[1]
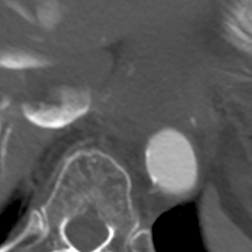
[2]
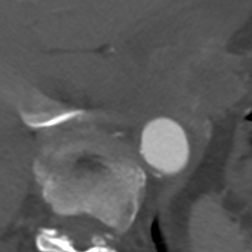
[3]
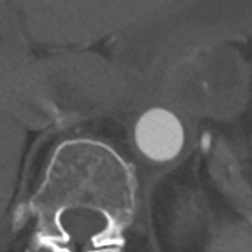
Consecutive axial CT angiogram images running from head to feet.
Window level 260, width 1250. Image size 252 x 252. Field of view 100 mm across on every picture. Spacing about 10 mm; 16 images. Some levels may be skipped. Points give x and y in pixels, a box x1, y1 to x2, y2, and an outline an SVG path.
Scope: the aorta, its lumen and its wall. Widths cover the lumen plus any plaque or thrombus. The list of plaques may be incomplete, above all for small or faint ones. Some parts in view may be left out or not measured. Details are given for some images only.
Image 2. Aorta x1=134 y1=118 x2=187 y2=180: no aneurysm, dissection or stenosis, about 23 mm across. Contrast-filled lumen: (x=165, y=144). Non-calcified wall material: (x=146, y=167), on the right posterior side.
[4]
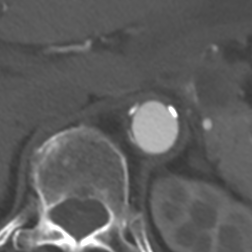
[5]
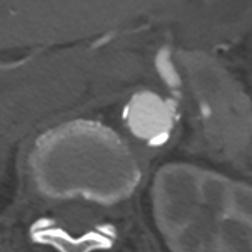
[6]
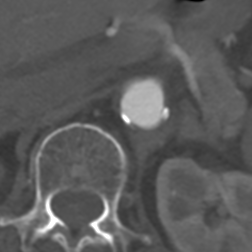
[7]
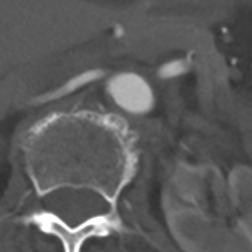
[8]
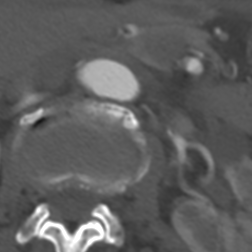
Image 5. Abdominal aorta x1=112 y1=93 x2=178 y2=148: not aneurysmal, dissected or narrowed, about 20 mm wide, cut at a slant. Contrast-filled lumen: (x=148, y=117). Non-calcified wall material: (x=117, y=114), along the right wall. Calcified plaque: (x=125, y=113), on the right anterior side; (x=162, y=138), along the left posterior wall.
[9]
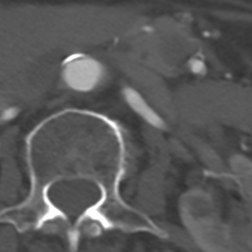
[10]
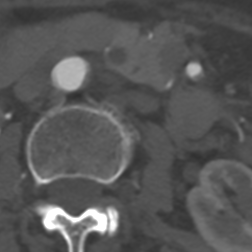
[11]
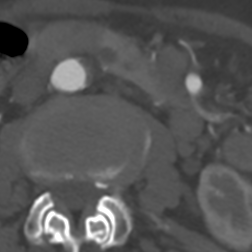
Image 9. Abdominal aorta x1=64 y1=53 x2=99 y2=89: not aneurysmal, dissected or narrowed, 16 x 14 mm. Calcified plaque: (x=71, y=57), along the right anterior wall.
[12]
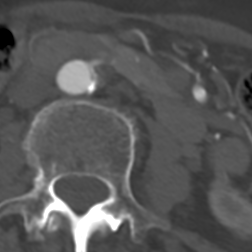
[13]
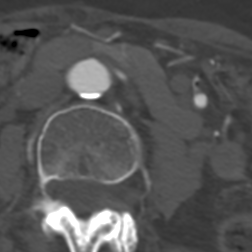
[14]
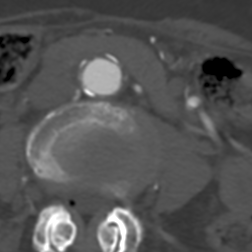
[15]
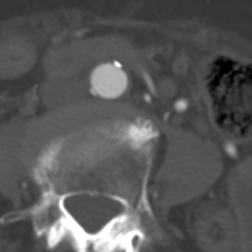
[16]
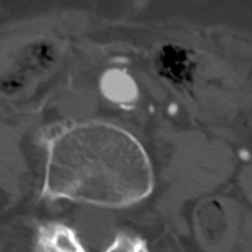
Image 15. Abdominal aorta x1=91 y1=63 x2=126 y2=97: no aneurysm, dissection or stenosis, about 14 mm across. Calcified plaque: (x=117, y=64), on the left anterior side.
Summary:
No aneurysm, dissection or stenosis on these images. Atherosclerosis, with calcified plaque and non-calcified plaque or thrombus.